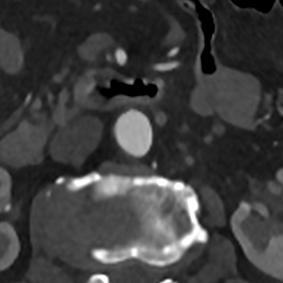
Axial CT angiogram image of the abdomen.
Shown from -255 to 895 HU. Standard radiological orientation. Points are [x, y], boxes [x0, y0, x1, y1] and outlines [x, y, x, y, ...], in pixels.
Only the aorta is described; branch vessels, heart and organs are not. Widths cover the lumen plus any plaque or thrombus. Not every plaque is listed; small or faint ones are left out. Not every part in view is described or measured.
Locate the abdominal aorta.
Outline [127, 112, 139, 112, 151, 128, 151, 142, 144, 154, 129, 152, 117, 140, 117, 122].
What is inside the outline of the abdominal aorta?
Contrast-filled lumen: about 500 HU.
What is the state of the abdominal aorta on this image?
Not aneurysmal, dissected or narrowed.